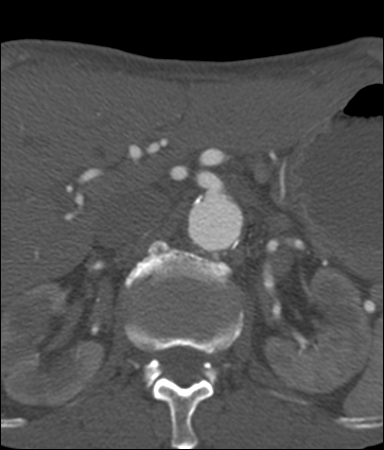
Axial CT angiogram image of the aorta.
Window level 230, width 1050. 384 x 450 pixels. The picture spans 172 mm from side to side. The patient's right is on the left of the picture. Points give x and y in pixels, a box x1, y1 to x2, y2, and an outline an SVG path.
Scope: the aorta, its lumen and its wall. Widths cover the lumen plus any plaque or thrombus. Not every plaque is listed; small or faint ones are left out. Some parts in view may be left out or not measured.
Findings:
Aorta outline M208 182H220L242 216L239 240L226 252L204 249L189 234L191 201Z: single lumen, without dissection or stenosis; this cut does not show the true width, about 24 mm wide, cut at a slant. Wall calcification: (x=197, y=201), on the right anterior side.
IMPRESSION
No dissection or stenosis here. Aortic wall calcification.